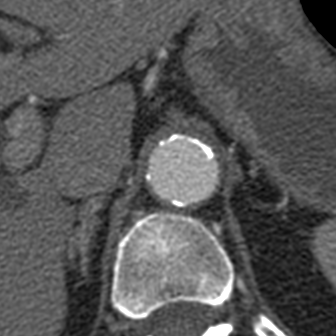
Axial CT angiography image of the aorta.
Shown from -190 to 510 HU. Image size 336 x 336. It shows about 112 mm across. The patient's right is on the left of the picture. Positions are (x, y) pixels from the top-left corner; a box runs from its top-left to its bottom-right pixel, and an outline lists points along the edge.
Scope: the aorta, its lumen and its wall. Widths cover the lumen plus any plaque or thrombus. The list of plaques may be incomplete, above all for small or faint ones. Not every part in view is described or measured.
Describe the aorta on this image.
Aorta outline (169, 134) (195, 136) (216, 155) (218, 183) (205, 197) (185, 207) (177, 207) (160, 197) (146, 179) (152, 151): not aneurysmal, dissected or narrowed, diameter about 24 mm. Calcified plaque: (148, 176), on the right side; (178, 203), on the posterior side; (208, 151), along the left anterior wall.